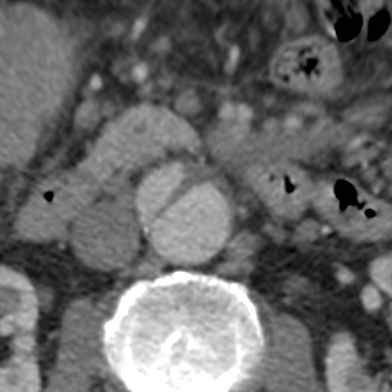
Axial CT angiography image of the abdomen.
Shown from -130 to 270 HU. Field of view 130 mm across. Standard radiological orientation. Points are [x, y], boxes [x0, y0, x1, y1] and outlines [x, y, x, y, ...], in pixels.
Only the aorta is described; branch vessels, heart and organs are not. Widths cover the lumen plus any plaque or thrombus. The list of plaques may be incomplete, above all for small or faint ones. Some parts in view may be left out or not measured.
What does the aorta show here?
Abdominal aorta outline [168, 165, 214, 175, 228, 191, 228, 234, 203, 261, 173, 261, 160, 255, 140, 220, 138, 189, 154, 171]: dissection, with two lumens, about 32 mm across. True lumen: outline [170, 165, 178, 165, 183, 178, 165, 199, 165, 204, 153, 214, 149, 225, 144, 225, 140, 220, 143, 214, 138, 208, 138, 189, 155, 171], along the right anterior wall, about 120 HU. False lumen: outline [205, 183, 209, 183, 228, 206, 226, 238, 219, 247, 213, 247, 210, 256, 203, 261, 173, 261, 160, 255, 152, 242, 152, 220, 194, 186], on the left posterior side, near 130 HU. Non-calcified plaque or thrombus: [195, 178], on the anterior side, about 40 HU.